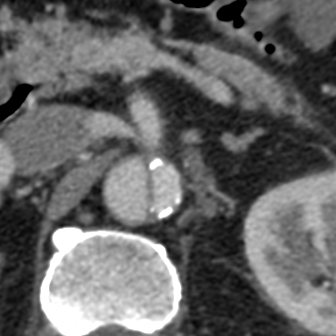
Transverse CT angiogram image through the abdomen.
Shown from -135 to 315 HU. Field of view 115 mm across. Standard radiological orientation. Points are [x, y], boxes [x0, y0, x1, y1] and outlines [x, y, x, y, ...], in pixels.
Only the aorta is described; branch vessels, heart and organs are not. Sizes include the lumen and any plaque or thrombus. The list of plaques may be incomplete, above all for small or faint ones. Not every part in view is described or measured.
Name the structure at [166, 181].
False lumen of the abdominal aorta.
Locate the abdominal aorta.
Outline [146, 159, 163, 159, 178, 172, 180, 200, 164, 216, 127, 220, 109, 206, 105, 186, 109, 175, 118, 166, 127, 161].
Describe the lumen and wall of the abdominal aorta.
True lumen: outline [127, 161, 140, 161, 147, 173, 143, 220, 127, 220, 107, 202, 105, 186, 109, 175], along the right wall. False lumen: [166, 181], on the left side, near 190 HU. Wall calcification: [154, 164], on the anterior side; [166, 212], along the left posterior wall; [177, 200], on the left side.
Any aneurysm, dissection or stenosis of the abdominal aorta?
Dissection.
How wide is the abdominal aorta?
Measuring 27 by 21 mm.